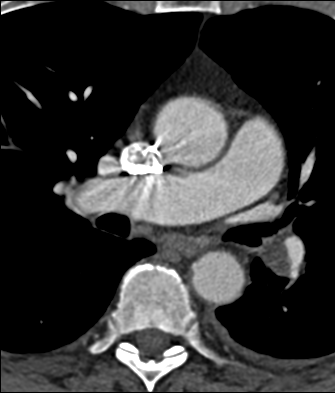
Axial CT angiography image of the chest.
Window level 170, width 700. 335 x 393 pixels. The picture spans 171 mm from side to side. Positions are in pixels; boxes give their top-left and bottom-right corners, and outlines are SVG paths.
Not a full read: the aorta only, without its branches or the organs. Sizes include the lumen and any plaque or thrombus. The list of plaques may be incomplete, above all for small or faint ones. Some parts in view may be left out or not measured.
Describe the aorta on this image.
Proximal ascending aorta: x1=155 y1=98 x2=226 y2=165
- finding: borderline in width, below aneurysm size; no dissection or stenosis
- size: diameter about 36 mm
Descending thoracic aorta: x1=191 y1=253 x2=243 y2=302
- finding: not aneurysmal, dissected or narrowed
- size: about 26 mm across